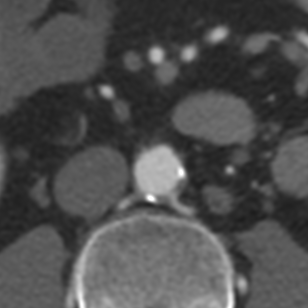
Transverse CT angiogram image through the abdomen.
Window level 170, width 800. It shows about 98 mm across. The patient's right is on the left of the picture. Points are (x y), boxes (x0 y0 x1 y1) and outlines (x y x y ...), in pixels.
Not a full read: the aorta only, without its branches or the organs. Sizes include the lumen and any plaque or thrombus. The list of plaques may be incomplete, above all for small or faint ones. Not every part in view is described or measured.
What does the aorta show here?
Abdominal aorta outline (156 147 167 147 172 152 182 166 182 176 159 201 148 201 139 190 135 166 143 154): not aneurysmal, dissected or narrowed, 17 x 14 mm. Calcified plaque: (150 198), along the posterior wall; (181 172), on the left side.